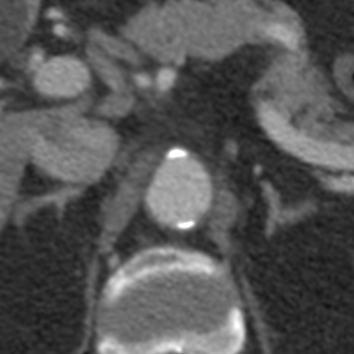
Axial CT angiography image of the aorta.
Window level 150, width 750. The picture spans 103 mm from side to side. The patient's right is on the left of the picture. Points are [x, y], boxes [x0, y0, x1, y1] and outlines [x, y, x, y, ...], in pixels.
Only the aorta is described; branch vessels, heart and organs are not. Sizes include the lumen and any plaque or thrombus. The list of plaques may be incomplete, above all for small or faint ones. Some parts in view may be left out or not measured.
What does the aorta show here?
Aorta outline [169, 149, 186, 149, 207, 174, 207, 207, 188, 228, 174, 228, 162, 221, 148, 204, 148, 191, 162, 166, 162, 156]: single lumen, without aneurysm or stenosis, short axis about 17 mm (oblique cut). Patent lumen: outline [193, 162, 207, 174, 207, 207, 194, 215, 162, 221, 148, 204, 148, 191, 158, 169, 162, 165, 175, 167]. Wall calcification: [176, 153], on the anterior side; [187, 224], along the posterior wall.